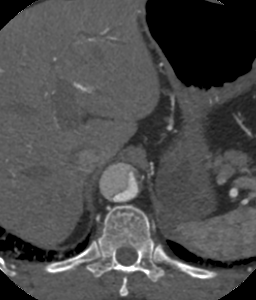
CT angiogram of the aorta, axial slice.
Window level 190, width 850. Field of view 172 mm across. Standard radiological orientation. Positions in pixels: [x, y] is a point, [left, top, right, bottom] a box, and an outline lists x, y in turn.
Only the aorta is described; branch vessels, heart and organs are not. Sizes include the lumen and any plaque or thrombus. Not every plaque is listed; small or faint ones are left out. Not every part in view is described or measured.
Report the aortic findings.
Aorta outline [117, 164, 128, 165, 140, 176, 138, 191, 133, 197, 124, 201, 114, 201, 108, 198, 103, 193, 100, 186, 104, 173, 111, 166]: dissected, with a true and a false lumen, measuring 27 by 25 mm. True lumen: outline [130, 171, 132, 171, 137, 185, 136, 194, 124, 201, 114, 201, 112, 198, 126, 189, 129, 183, 128, 173], on the left posterior side, about 360 HU. False lumen: outline [117, 164, 128, 165, 133, 169, 127, 173, 128, 183, 126, 187, 109, 194, 107, 197, 103, 193, 104, 191, 100, 186, 100, 182, 104, 173, 111, 166], along the right anterior wall, about 200 HU. Non-calcified plaque or thrombus: [137, 177], on the left side, near 70 HU.